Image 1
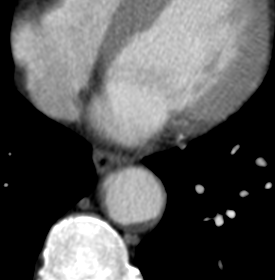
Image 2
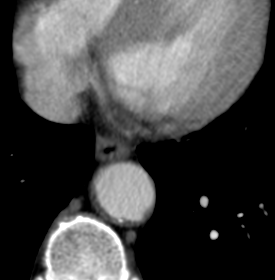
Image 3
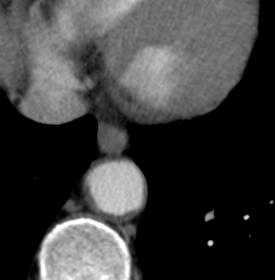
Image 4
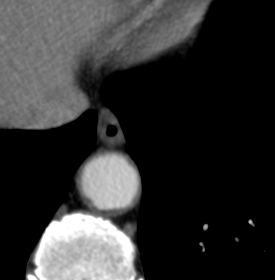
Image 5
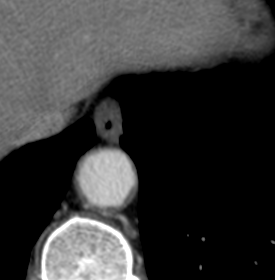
CT angiogram of the aorta, axial stack going downward.
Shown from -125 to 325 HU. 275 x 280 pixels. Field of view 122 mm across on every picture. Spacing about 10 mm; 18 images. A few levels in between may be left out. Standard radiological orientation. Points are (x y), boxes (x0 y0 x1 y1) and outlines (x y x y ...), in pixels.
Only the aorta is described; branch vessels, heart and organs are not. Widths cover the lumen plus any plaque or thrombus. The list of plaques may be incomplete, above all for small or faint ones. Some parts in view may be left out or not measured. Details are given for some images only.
Image 5. Aorta outline (101 151 120 151 128 159 134 174 135 191 131 200 122 208 111 212 92 208 78 190 82 165 92 154): no aneurysm, dissection or stenosis, diameter about 27 mm. Non-calcified wall material: (110 209), on the posterior side.
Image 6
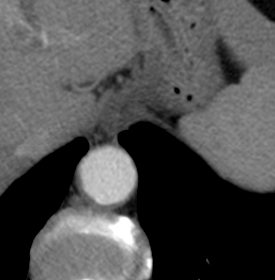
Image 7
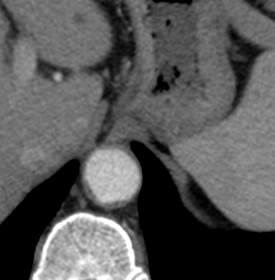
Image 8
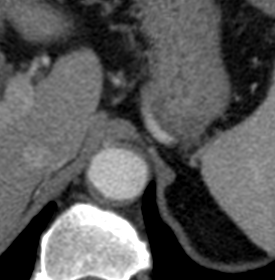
Image 8. Aorta outline (107 148 130 151 139 157 146 167 140 194 122 206 105 205 98 201 88 188 87 177 91 162): wider than usual, diameter about 26 mm. Non-calcified wall material: (111 202), along the right posterior wall.
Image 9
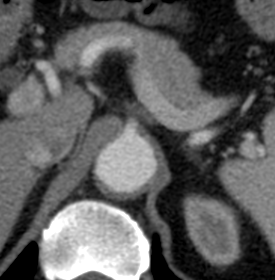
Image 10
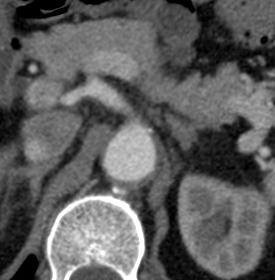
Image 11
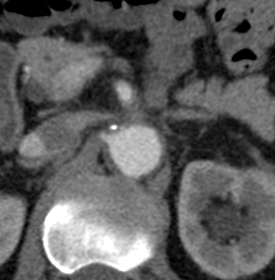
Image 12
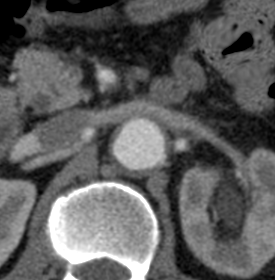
Image 12. Abdominal aorta outline (135 118 144 118 158 127 164 140 165 161 162 164 129 168 115 156 114 144 118 135 123 127): not aneurysmal, dissected or narrowed, about 23 mm across.
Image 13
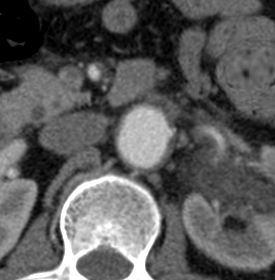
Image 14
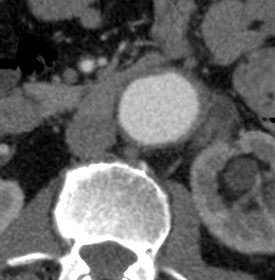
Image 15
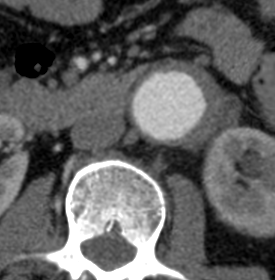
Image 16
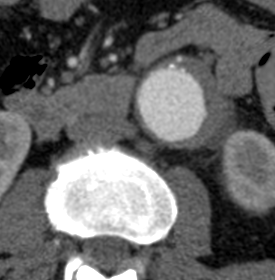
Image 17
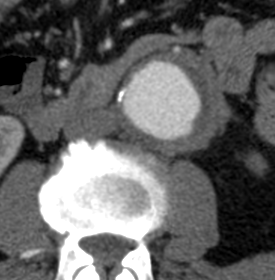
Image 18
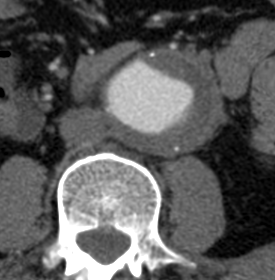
Image 15. Abdominal aorta outline (168 64 188 64 206 73 217 87 221 99 220 118 212 134 188 149 168 149 159 146 144 134 133 115 133 97 142 81 152 71): aneurysm, about 39 mm across. Lumen: (162 114). Non-calcified wall material: (207 122), along the left wall.
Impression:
Aneurysm of the abdominal aorta, seen from images 14 to 18, widest on image 18 (short axis about 47 mm). Mild dilatation of the aorta, seen from images 4 to 9. Calcified and non-calcified wall material.